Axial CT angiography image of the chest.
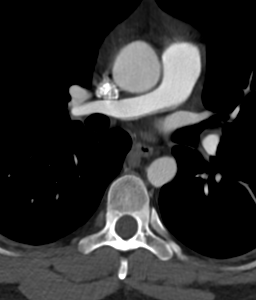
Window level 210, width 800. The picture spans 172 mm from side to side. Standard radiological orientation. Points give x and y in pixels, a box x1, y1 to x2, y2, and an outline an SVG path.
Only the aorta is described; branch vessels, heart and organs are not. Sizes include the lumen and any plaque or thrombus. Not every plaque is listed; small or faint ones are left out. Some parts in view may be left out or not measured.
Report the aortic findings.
Ascending aorta x1=113 y1=42 x2=160 y2=91: not aneurysmal, dissected or narrowed, about 33 mm across. Patent lumen: about 330 HU.
Descending thoracic aorta x1=148 y1=157 x2=175 y2=185: normal, about 16 mm wide, cut at a slant.